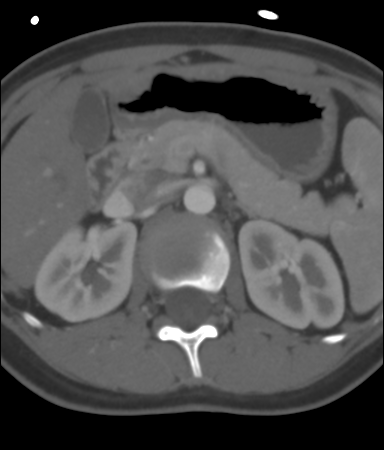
CT angiogram of the abdomen, axial slice.
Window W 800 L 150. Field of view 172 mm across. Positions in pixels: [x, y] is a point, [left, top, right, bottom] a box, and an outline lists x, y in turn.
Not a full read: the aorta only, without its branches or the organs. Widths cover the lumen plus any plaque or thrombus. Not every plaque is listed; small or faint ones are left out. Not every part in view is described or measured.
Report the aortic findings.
Abdominal aorta: outline [194, 186, 204, 186, 213, 196, 213, 205, 206, 212, 195, 212, 186, 206, 186, 192]
- finding: single lumen, without aneurysm or stenosis
- size: about 13 mm across
- contrast-filled lumen: near 260 HU